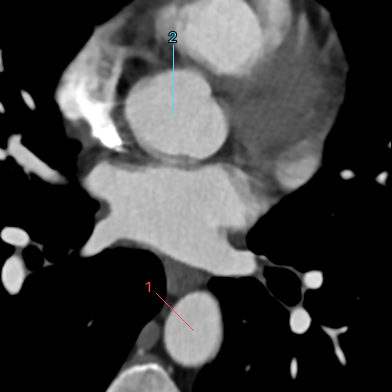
Transverse CT angiogram image through the chest.
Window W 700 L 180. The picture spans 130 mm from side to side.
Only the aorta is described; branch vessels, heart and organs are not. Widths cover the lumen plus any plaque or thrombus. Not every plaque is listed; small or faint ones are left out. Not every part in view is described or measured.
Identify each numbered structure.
1. Lumen of the descending thoracic aorta.
2. Lumen of the proximal ascending aorta.
No aneurysm, dissection or stenosis here.